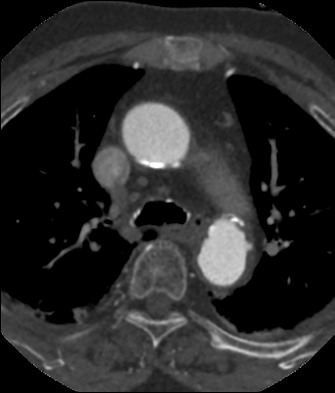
Axial CT angiography image of the chest.
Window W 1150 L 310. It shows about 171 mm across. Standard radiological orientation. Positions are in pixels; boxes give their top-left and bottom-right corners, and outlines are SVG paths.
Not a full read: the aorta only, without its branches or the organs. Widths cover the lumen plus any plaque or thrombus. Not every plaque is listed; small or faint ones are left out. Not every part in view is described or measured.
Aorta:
Ascending aorta x1=122 y1=102 x2=197 y2=167: single lumen, without aneurysm or stenosis, short axis about 32 mm (oblique cut). Non-calcified plaque or thrombus: outline M191 134L197 142V152L189 163L182 165L181 161L189 149Z, on the left posterior side. Wall calcification: (x=154, y=165), along the posterior wall; (x=176, y=164), along the left posterior wall.
Descending thoracic aorta x1=198 y1=211 x2=257 y2=286: not aneurysmal, dissected or narrowed, about 29 mm wide, cut at a slant. Patent lumen: (x=223, y=258). Non-calcified plaque or thrombus: (x=252, y=261), along the left wall.
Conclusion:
No aneurysm, dissection or stenosis here. Calcified and non-calcified wall material.